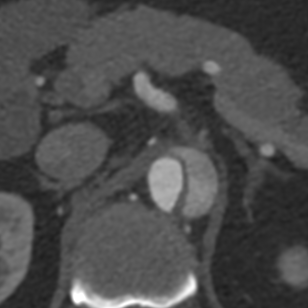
CT angiogram of the aorta, axial slice.
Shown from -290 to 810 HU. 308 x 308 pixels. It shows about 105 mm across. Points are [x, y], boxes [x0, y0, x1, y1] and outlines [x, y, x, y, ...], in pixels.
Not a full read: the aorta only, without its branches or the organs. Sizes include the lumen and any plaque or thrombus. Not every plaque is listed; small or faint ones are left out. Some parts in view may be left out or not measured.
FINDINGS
Aorta [148, 148, 216, 216]: dissection, with two lumens, 24 x 23 mm. True lumen: outline [162, 156, 177, 158, 183, 172, 183, 189, 171, 210, 161, 210, 148, 189, 150, 164], along the right wall. False lumen: outline [179, 148, 192, 148, 202, 154, 216, 178, 212, 204, 194, 216, 186, 214, 188, 166, 180, 157], on the left side, near 260 HU.
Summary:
Dissection of the aorta.